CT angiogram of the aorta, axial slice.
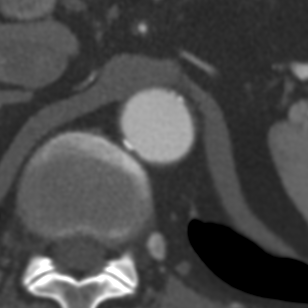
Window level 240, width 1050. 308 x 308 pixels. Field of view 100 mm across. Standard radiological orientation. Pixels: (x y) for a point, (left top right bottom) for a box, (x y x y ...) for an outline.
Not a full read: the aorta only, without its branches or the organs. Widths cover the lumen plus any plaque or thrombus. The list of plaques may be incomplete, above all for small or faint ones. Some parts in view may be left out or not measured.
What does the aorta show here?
Aorta outline (151 88 174 92 191 118 193 140 178 159 149 161 124 144 124 107 137 92): no aneurysm, dissection or stenosis, measuring 25 by 23 mm. Lumen: near 410 HU.